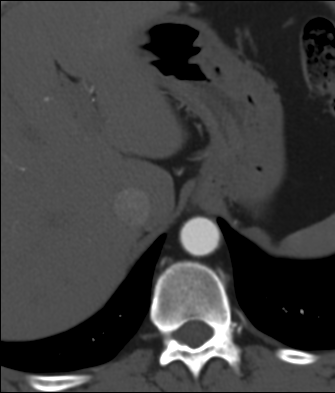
CT angiogram of the aorta, axial slice.
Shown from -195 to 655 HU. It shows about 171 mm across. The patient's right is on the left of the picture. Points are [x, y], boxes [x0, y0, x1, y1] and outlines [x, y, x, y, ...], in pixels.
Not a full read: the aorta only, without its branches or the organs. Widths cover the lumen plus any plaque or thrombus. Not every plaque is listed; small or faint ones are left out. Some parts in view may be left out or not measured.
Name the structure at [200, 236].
Patent lumen of the aorta.
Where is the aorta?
Outline [194, 217, 204, 217, 218, 228, 218, 244, 209, 253, 192, 254, 182, 244, 182, 227].
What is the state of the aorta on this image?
Unremarkable.
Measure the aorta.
Measuring 20 by 19 mm.
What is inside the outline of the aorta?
Patent lumen: near 430 HU.